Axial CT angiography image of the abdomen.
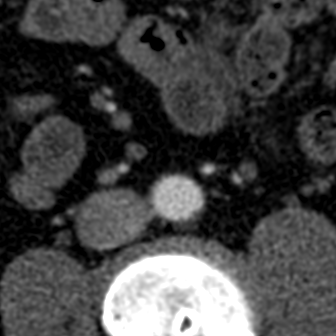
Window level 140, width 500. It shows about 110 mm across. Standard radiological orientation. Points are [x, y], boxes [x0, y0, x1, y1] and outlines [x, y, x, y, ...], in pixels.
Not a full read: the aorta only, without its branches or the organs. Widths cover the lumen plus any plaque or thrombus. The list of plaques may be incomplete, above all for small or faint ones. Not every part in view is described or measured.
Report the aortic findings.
Abdominal aorta: [153, 176, 202, 218]
- finding: single lumen, without aneurysm or stenosis
- size: measuring 16 by 14 mm